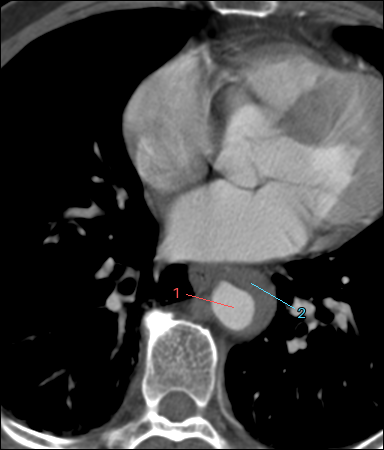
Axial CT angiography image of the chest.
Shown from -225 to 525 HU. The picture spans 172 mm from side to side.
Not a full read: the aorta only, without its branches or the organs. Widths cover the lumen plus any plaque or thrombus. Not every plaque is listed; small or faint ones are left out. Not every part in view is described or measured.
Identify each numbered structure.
1. Patent lumen of the descending thoracic aorta.
2. Wall thickening in the descending thoracic aorta.
Non-enhancing wall thickening of the descending thoracic aorta.